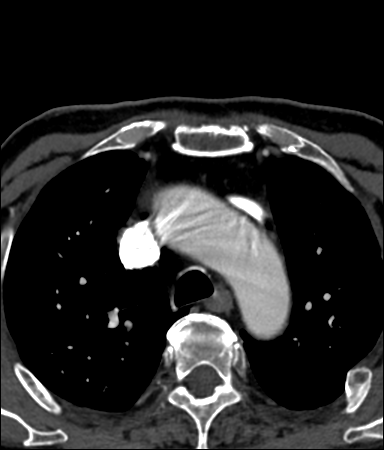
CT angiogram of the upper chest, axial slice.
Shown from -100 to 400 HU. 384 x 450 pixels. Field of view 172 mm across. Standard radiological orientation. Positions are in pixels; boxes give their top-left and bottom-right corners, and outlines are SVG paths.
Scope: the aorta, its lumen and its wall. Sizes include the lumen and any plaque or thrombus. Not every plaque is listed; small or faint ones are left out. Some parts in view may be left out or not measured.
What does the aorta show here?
Aortic arch outline M176 186L197 188L212 195L248 219L272 243L281 260L287 282L288 307L284 323L271 336L255 335L248 328L233 287L219 272L186 252L169 246L156 233L155 196L165 189Z: no aneurysm, dissection or stenosis, cut lengthwise, about 28 mm wide.